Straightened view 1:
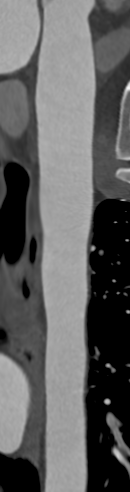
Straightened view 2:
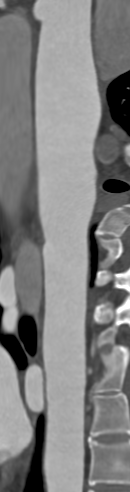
Straightened (curved planar) CT angiography reformats of the aorta in two planes at right angles.
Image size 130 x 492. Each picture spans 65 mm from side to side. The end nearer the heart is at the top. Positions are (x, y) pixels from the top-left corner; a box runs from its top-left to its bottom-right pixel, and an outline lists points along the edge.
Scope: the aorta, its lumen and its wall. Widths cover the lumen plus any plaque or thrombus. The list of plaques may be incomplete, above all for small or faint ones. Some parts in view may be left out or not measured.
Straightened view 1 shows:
Aorta from the ascending part to the descending thoracic part (36, 0)-(94, 491): normal, up to about 28 mm wide on this picture.
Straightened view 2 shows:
Aorta from the ascending part to the descending thoracic part (35, 0)-(100, 491): not aneurysmal, dissected or narrowed, up to about 32 mm wide on this picture.
Conclusion:
No aneurysm, dissection or stenosis here.